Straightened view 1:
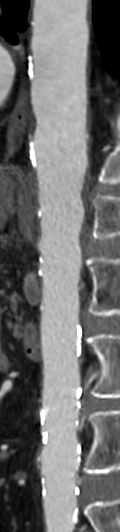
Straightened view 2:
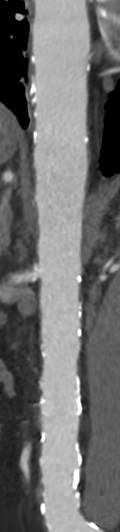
Straightened (curved planar) CT angiography reformats of the aorta in two planes at right angles.
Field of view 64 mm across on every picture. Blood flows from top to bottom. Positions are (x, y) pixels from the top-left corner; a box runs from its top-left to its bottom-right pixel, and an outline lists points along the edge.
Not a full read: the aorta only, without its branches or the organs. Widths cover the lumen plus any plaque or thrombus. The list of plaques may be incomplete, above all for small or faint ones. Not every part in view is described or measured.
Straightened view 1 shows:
Aorta from the descending thoracic part to the abdominal part (27, 0)-(88, 531): mild dilatation near the diaphragm, greatest width here about 30 mm. Non-calcified wall material: (33, 125), near 10 HU. Wall calcification: (30, 72); (32, 154); (44, 440); (75, 516); (79, 331); (79, 393).
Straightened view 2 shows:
Aorta from the descending thoracic part to the abdominal part (27, 0)-(99, 531): mild dilatation in the descending part and near the diaphragm, up to about 31 mm wide on this picture. Non-calcified wall material: (32, 7). Wall calcification: (33, 88); (76, 481); (79, 405).
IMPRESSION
Mild dilatation of the descending thoracic aorta. Atherosclerosis, with calcified plaque and non-calcified plaque or thrombus.